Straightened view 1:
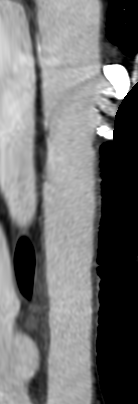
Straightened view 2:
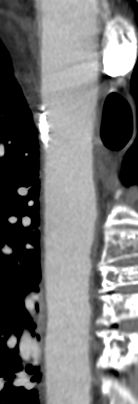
CT angiogram: the aorta straightened along its center line, two perpendicular views.
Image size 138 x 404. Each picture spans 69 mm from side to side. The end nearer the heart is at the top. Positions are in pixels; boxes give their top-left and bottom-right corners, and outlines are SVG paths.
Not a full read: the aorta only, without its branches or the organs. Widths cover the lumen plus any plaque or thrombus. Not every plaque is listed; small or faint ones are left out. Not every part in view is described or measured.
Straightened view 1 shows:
Aorta from the ascending part to the descending thoracic part x1=36 y1=0 x2=112 y2=403: no aneurysm, dissection or stenosis, up to about 31 mm wide on this picture. Non-calcified plaque or thrombus: (x=96, y=222), near 40 HU. Calcified plaque: (x=105, y=135).
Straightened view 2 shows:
Aorta from the ascending part to the descending thoracic part x1=36 y1=0 x2=101 y2=403: single lumen, without aneurysm or stenosis, greatest width here about 29 mm. Non-calcified plaque or thrombus: (x=94, y=248). Calcified plaque: (x=43, y=128).
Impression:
No aneurysm, dissection or stenosis here. Atherosclerosis, with calcified plaque and non-calcified plaque or thrombus.